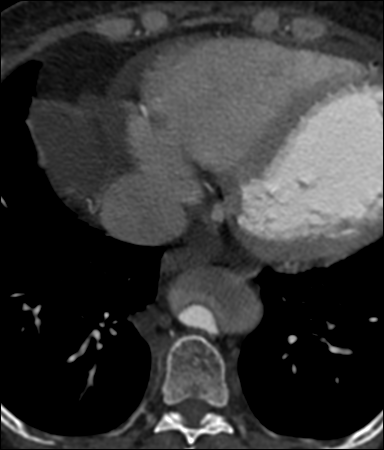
Transverse CT angiogram image through the chest.
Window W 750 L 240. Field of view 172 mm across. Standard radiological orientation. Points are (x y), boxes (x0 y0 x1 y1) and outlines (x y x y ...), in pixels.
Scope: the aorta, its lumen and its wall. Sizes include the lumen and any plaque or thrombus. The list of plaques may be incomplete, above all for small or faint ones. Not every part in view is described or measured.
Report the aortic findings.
Descending thoracic aorta outline (207 267 221 267 227 270 254 291 258 300 258 319 252 326 240 332 223 330 208 333 199 327 184 324 177 317 176 310 168 302 170 283 186 272): dissection, short axis about 29 mm (oblique cut). True lumen: outline (193 304 202 305 212 312 218 333 208 333 199 327 188 326 177 317 179 311), along the right posterior wall. Non-calcified plaque or thrombus: (230 300).